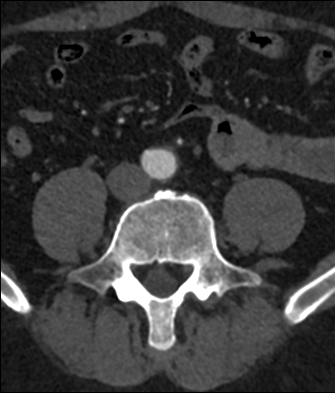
Transverse CT angiography image through the abdomen.
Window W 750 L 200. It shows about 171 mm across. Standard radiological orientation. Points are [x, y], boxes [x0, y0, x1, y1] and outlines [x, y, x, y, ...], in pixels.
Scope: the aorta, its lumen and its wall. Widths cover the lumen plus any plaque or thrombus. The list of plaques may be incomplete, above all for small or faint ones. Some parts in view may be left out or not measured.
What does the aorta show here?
[{"segment": "abdominal aorta", "location": "[143, 151, 175, 177]", "finding": "single lumen, without aneurysm or stenosis", "size": "short axis about 14 mm (oblique cut)"}]